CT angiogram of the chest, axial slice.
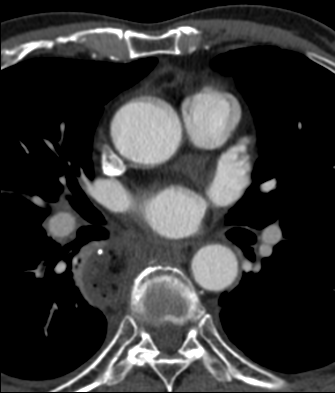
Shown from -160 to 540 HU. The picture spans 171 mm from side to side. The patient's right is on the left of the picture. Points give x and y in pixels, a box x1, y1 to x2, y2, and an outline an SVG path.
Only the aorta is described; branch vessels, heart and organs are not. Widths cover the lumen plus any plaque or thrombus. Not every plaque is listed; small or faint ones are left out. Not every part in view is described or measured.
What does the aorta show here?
Ascending aorta: x1=111 y1=102 x2=180 y2=164
- finding: single lumen, without aneurysm or stenosis
- size: about 34 mm across
- contrast-filled lumen: about 360 HU
Descending thoracic aorta: x1=191 y1=245 x2=237 y2=290
- finding: not aneurysmal, dissected or narrowed
- size: measuring 24 by 24 mm